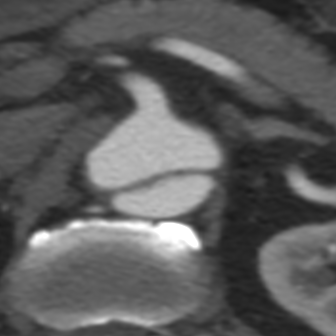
CT angiogram of the abdomen, axial slice.
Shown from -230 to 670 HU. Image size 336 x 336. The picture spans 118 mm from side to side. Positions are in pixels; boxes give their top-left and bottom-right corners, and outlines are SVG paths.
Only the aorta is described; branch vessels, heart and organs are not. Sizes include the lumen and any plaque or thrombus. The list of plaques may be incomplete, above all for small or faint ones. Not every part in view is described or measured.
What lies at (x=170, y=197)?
True lumen of the abdominal aorta.
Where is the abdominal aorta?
x1=87 y1=117 x2=219 y2=218.
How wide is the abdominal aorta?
Measuring 46 by 35 mm.
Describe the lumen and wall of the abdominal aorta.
True lumen: (x=170, y=197), along the posterior wall, about 410 HU. False lumen: (x=140, y=151), along the anterior wall, about 410 HU. Non-calcified plaque or thrombus: (x=107, y=195), on the right posterior side.
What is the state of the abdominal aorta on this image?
Dissection, with two lumens.